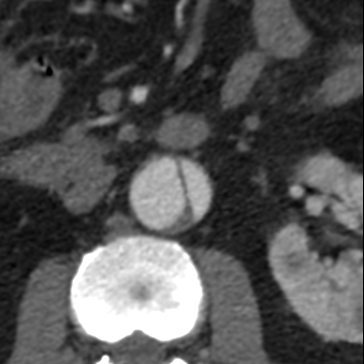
Axial CT angiogram image of the abdomen.
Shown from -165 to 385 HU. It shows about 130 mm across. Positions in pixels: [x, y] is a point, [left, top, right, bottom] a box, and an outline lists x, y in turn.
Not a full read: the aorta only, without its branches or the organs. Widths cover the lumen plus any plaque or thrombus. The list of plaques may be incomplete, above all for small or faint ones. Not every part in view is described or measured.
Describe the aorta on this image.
Abdominal aorta: [131, 158, 209, 229]
- finding: dissection, with two lumens
- size: diameter about 27 mm
- true lumen: outline [184, 160, 194, 164, 209, 185, 209, 202, 198, 219, 193, 215, 195, 208, 186, 195, 186, 178, 182, 172], on the left side, near 220 HU
- false lumen: outline [162, 158, 170, 158, 177, 165, 185, 205, 173, 223, 156, 229, 144, 223, 133, 208, 131, 185, 141, 171], on the right side, near 210 HU
- non-calcified plaque or thrombus: outline [187, 204, 192, 208, 194, 223, 173, 229, 171, 225], on the left posterior side